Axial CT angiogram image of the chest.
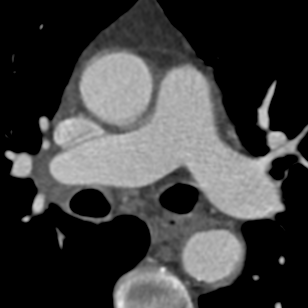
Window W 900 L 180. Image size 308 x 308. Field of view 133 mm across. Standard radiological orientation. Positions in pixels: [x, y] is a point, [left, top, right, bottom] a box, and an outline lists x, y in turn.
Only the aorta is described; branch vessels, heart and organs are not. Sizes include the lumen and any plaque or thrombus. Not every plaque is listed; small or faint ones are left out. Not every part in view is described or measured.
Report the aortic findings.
Ascending aorta outline [116, 53, 138, 57, 151, 78, 150, 98, 145, 107, 126, 123, 109, 122, 100, 117, 85, 104, 81, 92, 84, 71, 98, 59]: single lumen, without aneurysm or stenosis, about 30 mm across.
Descending thoracic aorta outline [202, 226, 220, 226, 230, 231, 241, 247, 241, 265, 238, 272, 230, 281, 220, 286, 202, 286, 192, 281, 181, 265, 181, 247, 186, 237]: not aneurysmal, dissected or narrowed, measuring 27 by 26 mm. Lumen: outline [210, 231, 227, 231, 239, 243, 241, 250, 238, 261, 227, 275, 206, 281, 201, 280, 199, 274, 194, 276, 186, 270, 183, 253, 191, 237]. Non-calcified wall material: outline [202, 226, 220, 226, 222, 228, 221, 230, 198, 232, 197, 230], on the anterior side.